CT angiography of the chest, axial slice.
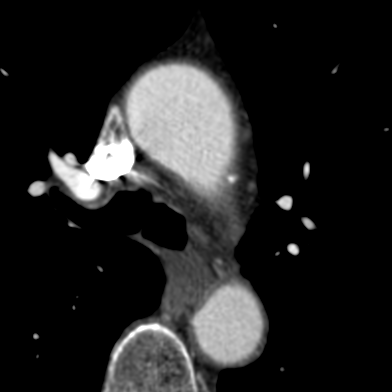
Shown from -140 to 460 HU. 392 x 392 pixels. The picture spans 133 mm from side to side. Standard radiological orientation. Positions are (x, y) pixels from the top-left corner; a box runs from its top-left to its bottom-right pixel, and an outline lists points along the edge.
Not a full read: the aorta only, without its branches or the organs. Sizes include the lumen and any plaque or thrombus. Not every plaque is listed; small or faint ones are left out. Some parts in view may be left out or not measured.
FINDINGS
Ascending aorta outline (161, 65) (188, 65) (205, 73) (229, 104) (233, 145) (225, 168) (225, 180) (213, 192) (197, 190) (177, 172) (154, 159) (130, 135) (126, 115) (128, 95) (140, 77): no dissection or stenosis seen; the true width is hard to judge on this cut, short axis about 33 mm (oblique cut).
Descending thoracic aorta outline (223, 286) (243, 288) (255, 300) (261, 318) (259, 340) (246, 356) (235, 362) (215, 360) (201, 348) (195, 332) (195, 316): single lumen, without aneurysm or stenosis, measuring 26 by 22 mm. Patent lumen: about 300 HU.
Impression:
No dissection or stenosis here.